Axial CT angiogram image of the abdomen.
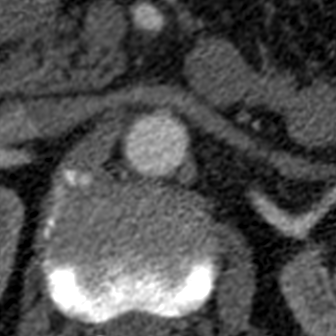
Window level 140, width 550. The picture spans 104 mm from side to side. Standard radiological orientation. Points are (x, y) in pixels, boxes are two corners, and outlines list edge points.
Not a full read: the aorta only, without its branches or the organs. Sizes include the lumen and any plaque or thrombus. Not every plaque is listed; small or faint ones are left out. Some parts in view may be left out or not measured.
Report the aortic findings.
Abdominal aorta outline (147, 117) (167, 117) (183, 131) (181, 160) (165, 173) (140, 171) (128, 157) (128, 135): no aneurysm, dissection or stenosis, measuring 18 by 17 mm. Lumen: near 200 HU.